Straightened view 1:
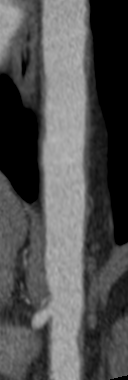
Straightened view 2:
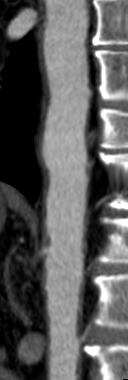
Straightened (curved planar) CT angiography reformats of the aorta in two planes at right angles.
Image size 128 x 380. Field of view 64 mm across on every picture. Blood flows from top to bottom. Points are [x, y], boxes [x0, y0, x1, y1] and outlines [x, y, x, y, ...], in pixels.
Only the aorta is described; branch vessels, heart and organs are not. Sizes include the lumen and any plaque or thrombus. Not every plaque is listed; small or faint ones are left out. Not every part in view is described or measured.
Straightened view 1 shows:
Aorta from the descending thoracic part to the abdominal part [38, 0, 91, 379]: single lumen, without aneurysm or stenosis, greatest width here about 25 mm. Non-calcified wall material: [43, 78]; [79, 341]; [86, 58].
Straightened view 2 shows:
Aorta from the descending thoracic part to the abdominal part [38, 0, 91, 379]: not aneurysmal, dissected or narrowed, greatest width here about 23 mm. Non-calcified wall material: [47, 99]; [47, 179].
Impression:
No aneurysm, dissection or stenosis here. Atherosclerosis, with non-calcified plaque or thrombus.